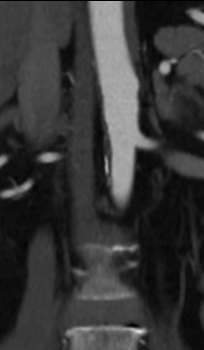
Coronal CT angiogram reformat of the abdominal aorta.
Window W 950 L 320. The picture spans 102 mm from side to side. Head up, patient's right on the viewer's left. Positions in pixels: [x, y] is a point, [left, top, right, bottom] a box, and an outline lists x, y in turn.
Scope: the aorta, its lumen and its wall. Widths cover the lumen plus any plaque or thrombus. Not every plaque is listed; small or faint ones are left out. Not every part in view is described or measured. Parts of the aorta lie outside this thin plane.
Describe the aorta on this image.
Aorta from the diaphragm to the abdominal part outline [88, 1, 122, 1, 126, 46, 138, 80, 138, 137, 134, 148, 131, 187, 123, 204, 115, 203, 116, 199, 108, 193, 108, 187, 104, 181, 106, 176, 103, 169, 103, 150, 106, 143, 102, 124, 103, 95, 92, 43]: no aneurysm, dissection or stenosis, greatest width here about 19 mm. Non-calcified wall material: [107, 149], about 30 HU.